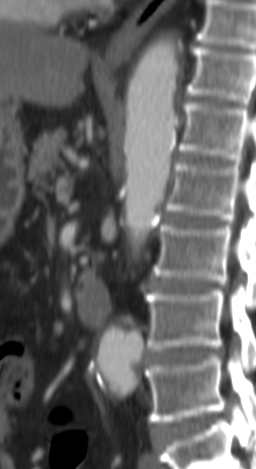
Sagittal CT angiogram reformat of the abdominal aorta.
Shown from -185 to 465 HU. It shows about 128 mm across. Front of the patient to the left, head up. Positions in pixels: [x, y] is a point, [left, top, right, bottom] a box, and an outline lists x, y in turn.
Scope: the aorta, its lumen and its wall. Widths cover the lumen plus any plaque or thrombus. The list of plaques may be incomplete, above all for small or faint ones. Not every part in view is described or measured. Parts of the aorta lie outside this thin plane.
FINDINGS
Aorta from the diaphragm to the abdominal part outline [163, 30, 180, 40, 184, 57, 171, 100, 177, 124, 167, 201, 158, 223, 143, 233, 144, 259, 127, 260, 130, 239, 121, 224, 120, 194, 128, 173, 129, 70, 153, 43, 151, 36]: not aneurysmal, dissected or narrowed, greatest width here about 25 mm. Patent lumen: [150, 122], about 250 HU. Non-calcified plaque or thrombus: [135, 250]; [136, 64]; [165, 37]. Wall calcification: [156, 220]; [173, 142].
Abdominal aorta outline [117, 317, 130, 317, 144, 343, 141, 351, 143, 354, 139, 360, 140, 372, 137, 373, 140, 376, 130, 396, 126, 399, 110, 397, 109, 391, 104, 389, 98, 381, 97, 371, 91, 364, 93, 345, 97, 341, 95, 336, 104, 325]: no aneurysm, dissection or stenosis, greatest width here about 24 mm. Patent lumen: outline [111, 328, 121, 330, 123, 333, 131, 333, 135, 330, 143, 343, 140, 357, 130, 365, 136, 383, 130, 391, 124, 393, 112, 389, 98, 363, 99, 346, 103, 336]. Non-calcified plaque or thrombus: outline [107, 382, 112, 390, 124, 394, 129, 392, 130, 396, 126, 399, 113, 399, 106, 389]; outline [117, 317, 125, 317, 124, 321, 135, 328, 131, 332, 123, 332, 115, 327, 108, 329, 102, 336, 97, 356, 94, 357, 93, 345, 97, 341, 96, 335, 104, 325]; outline [134, 362, 139, 363, 138, 379, 131, 369]. Wall calcification: [99, 379].
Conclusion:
No aneurysm, dissection or stenosis here. Atherosclerosis, with calcified plaque and non-calcified plaque or thrombus.